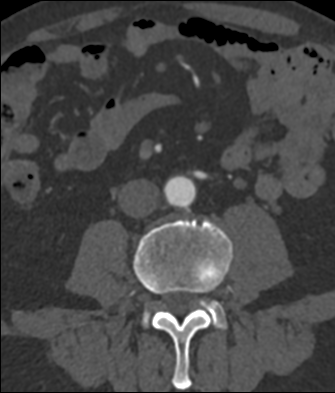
CT angiogram of the abdomen, axial slice.
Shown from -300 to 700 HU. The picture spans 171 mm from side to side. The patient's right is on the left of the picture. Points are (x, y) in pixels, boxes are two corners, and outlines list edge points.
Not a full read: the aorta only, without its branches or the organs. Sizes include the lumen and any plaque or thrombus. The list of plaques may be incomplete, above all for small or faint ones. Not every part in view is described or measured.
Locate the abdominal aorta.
Outline (176, 177) (184, 177) (194, 186) (194, 197) (186, 206) (173, 205) (165, 194) (166, 184).
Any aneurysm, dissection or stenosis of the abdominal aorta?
Single lumen, without aneurysm or stenosis.
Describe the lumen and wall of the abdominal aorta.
Lumen: about 400 HU.
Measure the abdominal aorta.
Measuring 16 by 15 mm.